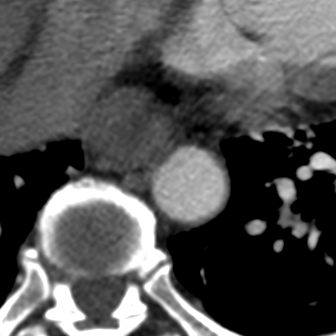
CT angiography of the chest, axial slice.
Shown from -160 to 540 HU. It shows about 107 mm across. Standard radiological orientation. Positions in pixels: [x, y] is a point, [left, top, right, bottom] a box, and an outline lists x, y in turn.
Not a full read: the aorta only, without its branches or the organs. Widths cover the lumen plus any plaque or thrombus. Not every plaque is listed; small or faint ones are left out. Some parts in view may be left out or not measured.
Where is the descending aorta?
[158, 150, 224, 219].
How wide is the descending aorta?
About 22 mm across.
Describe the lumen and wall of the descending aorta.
Lumen: near 310 HU.
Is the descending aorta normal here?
Single lumen, without aneurysm or stenosis.